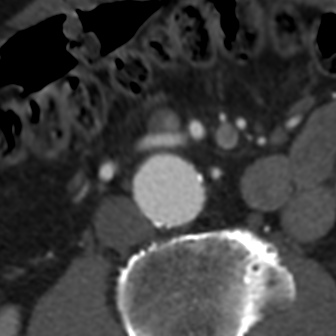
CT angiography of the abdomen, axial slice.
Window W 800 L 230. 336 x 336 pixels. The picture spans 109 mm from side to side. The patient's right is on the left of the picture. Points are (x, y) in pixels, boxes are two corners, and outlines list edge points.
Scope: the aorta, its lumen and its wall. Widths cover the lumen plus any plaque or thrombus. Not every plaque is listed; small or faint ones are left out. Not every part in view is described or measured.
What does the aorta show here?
[{"segment": "abdominal aorta", "location": "(134, 154)-(203, 228)", "finding": "single lumen, without aneurysm or stenosis", "size": "diameter about 23 mm", "calcified plaque": "(199, 178), along the left wall"}]